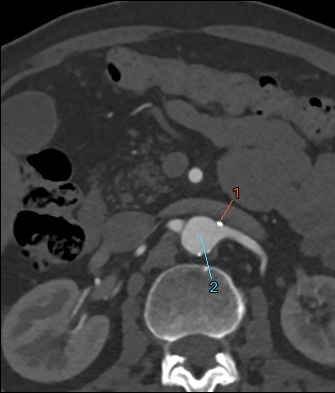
Axial CT angiography image of the abdomen.
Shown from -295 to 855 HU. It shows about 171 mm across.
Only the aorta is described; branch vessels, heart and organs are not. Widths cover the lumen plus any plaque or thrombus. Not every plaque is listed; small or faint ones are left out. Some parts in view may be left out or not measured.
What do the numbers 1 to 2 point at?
1. Calcified plaque in the abdominal aorta.
2. Contrast-filled lumen of the abdominal aorta.
No aneurysm, dissection or stenosis here. Atherosclerosis, with calcified plaque.